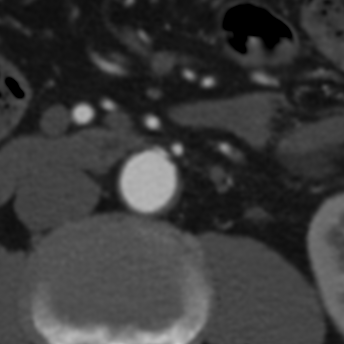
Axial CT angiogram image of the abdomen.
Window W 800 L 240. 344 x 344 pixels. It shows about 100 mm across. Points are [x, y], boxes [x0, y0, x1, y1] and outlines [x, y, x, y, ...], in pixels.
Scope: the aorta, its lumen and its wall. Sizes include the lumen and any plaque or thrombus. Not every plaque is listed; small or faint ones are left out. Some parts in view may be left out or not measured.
Aorta:
Abdominal aorta [120, 148, 178, 214]: not aneurysmal, dissected or narrowed, about 18 mm across.
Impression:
No aneurysm, dissection or stenosis here.